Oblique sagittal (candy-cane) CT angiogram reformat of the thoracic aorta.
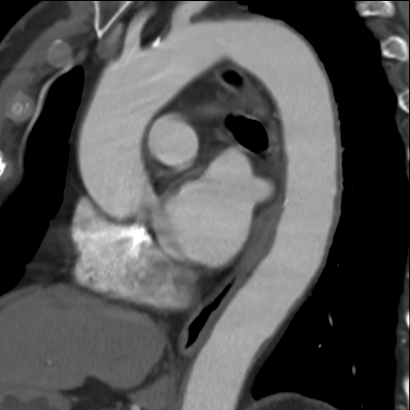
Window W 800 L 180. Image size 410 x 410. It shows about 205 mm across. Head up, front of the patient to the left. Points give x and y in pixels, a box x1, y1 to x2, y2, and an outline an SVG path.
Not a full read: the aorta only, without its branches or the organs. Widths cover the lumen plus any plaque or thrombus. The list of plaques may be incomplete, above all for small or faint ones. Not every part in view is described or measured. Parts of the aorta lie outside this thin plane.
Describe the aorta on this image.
Aorta from the ascending part to the descending thoracic part x1=80 y1=22 x2=340 y2=409: mildly dilated in the descending part, greatest width here about 31 mm. Non-calcified plaque or thrombus: outline M282 139L285 141L288 158L287 192L283 200L284 212L277 226L275 243L269 254L265 256L264 253L269 246V234L273 231L279 199L282 196Z; (x=327, y=242); outline M335 133L339 134L340 197L336 223L334 229L329 232L335 194Z. Calcified plaque: (x=156, y=43).